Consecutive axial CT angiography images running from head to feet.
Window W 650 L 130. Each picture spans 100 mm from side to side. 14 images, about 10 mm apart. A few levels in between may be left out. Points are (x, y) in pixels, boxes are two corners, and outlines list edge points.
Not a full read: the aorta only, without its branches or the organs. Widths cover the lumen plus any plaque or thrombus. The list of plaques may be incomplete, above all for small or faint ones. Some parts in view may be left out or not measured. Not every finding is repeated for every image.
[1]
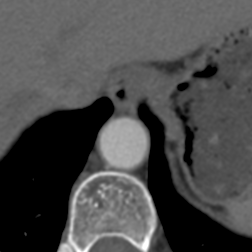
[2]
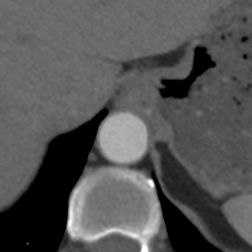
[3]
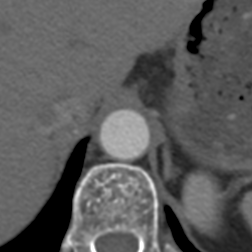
Image 2. Aorta outline (121, 113) (136, 117) (146, 130) (144, 150) (134, 160) (112, 160) (100, 144) (103, 124): not aneurysmal, dissected or narrowed, 20 x 19 mm.
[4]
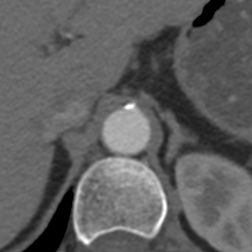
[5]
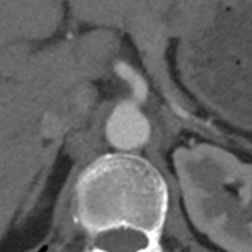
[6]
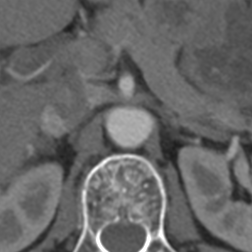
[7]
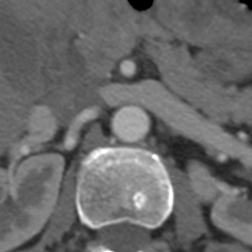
Image 4. Aorta outline (120, 110) (137, 113) (148, 122) (148, 139) (136, 151) (112, 149) (103, 136) (103, 127) (108, 117): no aneurysm, dissection or stenosis, measuring 19 by 17 mm.
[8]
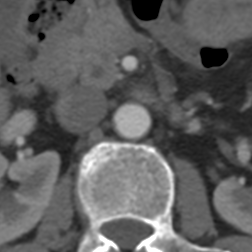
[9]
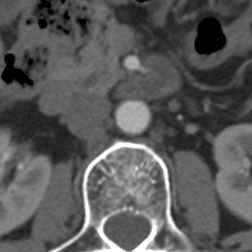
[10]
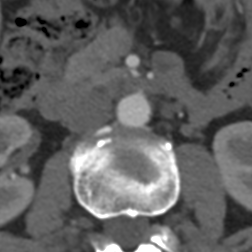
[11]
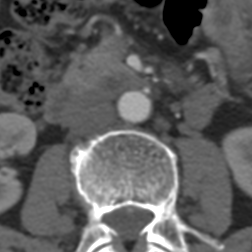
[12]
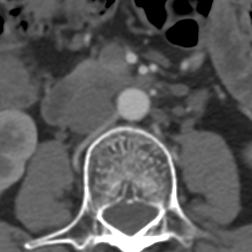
Image 12. Abdominal aorta outline (127, 90) (138, 90) (146, 97) (146, 111) (141, 116) (125, 117) (118, 110) (118, 99): single lumen, without aneurysm or stenosis, 12 x 11 mm.
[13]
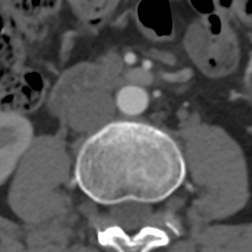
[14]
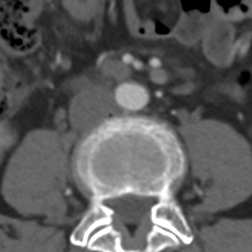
Image 13. Abdominal aorta outline (127, 86) (135, 86) (144, 93) (144, 107) (138, 112) (125, 112) (118, 105) (118, 95): no aneurysm, dissection or stenosis, 11 x 11 mm.
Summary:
No aneurysm, dissection or stenosis on these images.